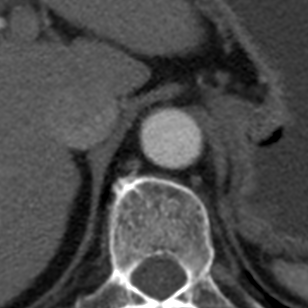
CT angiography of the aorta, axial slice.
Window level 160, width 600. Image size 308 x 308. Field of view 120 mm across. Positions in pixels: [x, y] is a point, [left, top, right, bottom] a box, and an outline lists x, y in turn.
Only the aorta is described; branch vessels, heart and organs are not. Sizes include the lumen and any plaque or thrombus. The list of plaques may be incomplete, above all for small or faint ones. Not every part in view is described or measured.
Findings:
Aorta [144, 111, 198, 165]: single lumen, without aneurysm or stenosis, about 22 mm across. Lumen: about 230 HU.
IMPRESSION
No aneurysm, dissection or stenosis here.